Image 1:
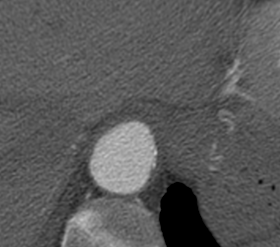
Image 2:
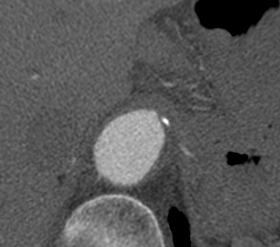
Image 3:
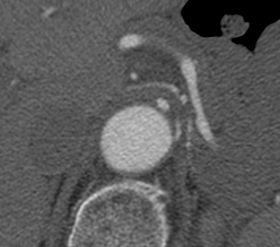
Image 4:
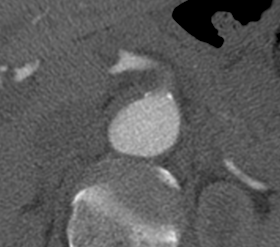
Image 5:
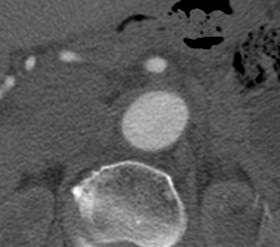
CT angiogram of the aorta, axial stack going downward.
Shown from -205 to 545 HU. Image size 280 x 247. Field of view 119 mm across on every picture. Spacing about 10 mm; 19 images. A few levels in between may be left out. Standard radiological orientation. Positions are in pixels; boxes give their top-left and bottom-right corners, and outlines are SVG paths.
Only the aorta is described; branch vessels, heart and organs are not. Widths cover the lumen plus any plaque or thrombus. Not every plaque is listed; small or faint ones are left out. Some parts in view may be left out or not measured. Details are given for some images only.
Image 5. Aorta outline M148 91L175 94L188 110V117L177 139L153 150L132 145L123 133L124 114Z: single lumen, without aneurysm or stenosis, diameter about 27 mm.
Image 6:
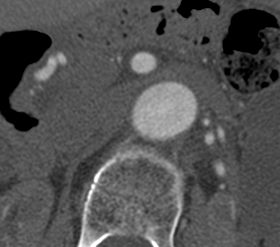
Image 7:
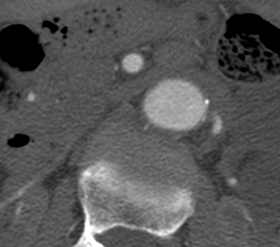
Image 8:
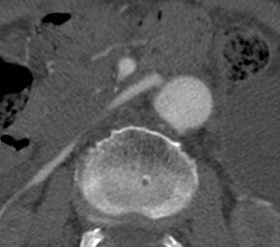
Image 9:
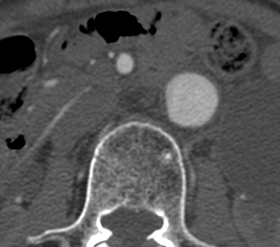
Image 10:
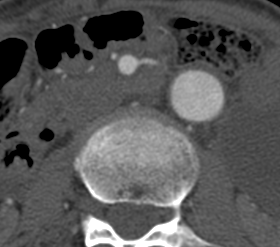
Image 7. Aorta outline M164 80L190 82L205 97L204 116L191 128H164L155 125L146 115V96Z: no aneurysm, dissection or stenosis, about 24 mm across.
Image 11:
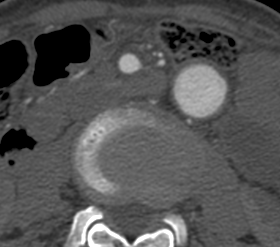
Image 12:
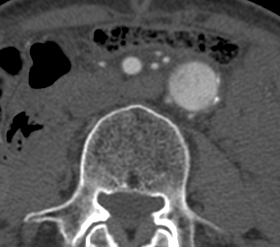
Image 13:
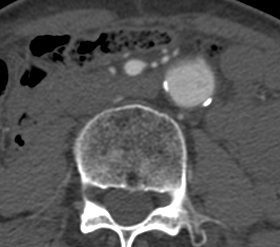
Image 13. Abdominal aorta outline M188 61H200L212 73V97L205 104L181 106L161 87V80L172 67Z: single lumen, without aneurysm or stenosis, diameter about 21 mm. Calcified plaque: (x=165, y=84), on the right side; (x=207, y=102), on the left posterior side.
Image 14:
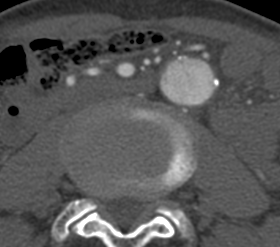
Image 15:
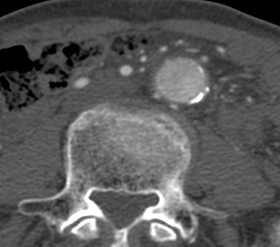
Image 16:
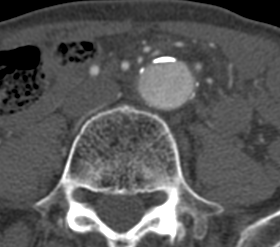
Image 16. Abdominal aorta outline M158 56H173L186 66L194 78V93L178 106H150L138 93L137 71Z: no aneurysm, dissection or stenosis, short axis about 22 mm (oblique cut). Calcified plaque: (x=142, y=70), along the right anterior wall; (x=163, y=59), on the anterior side.
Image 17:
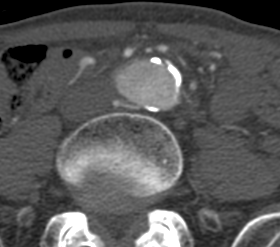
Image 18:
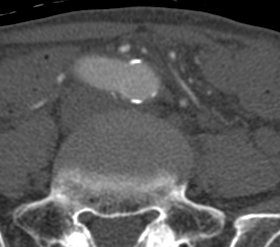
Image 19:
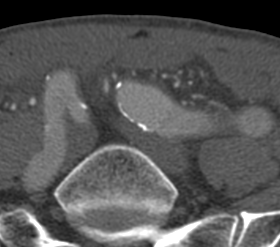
Image 19. Left iliac artery (x=124, y=88): no dissection or stenosis seen.
Summary:
Mild dilatation of the aorta, seen from images 1 to 6. No dissection or stenosis on these images. Aortic wall calcification.